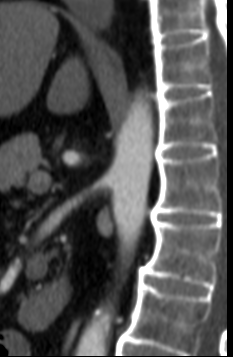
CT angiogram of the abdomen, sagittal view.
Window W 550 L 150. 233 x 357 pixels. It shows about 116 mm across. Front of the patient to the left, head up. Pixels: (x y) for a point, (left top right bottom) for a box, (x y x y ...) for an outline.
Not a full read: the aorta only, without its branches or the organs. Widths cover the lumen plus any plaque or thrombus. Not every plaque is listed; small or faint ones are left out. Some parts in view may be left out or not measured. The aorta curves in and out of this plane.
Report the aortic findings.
Abdominal aorta: (108 101 152 250)
- finding: single lumen, without aneurysm or stenosis
- size: greatest width here about 20 mm
Abdominal aorta: outline (97 308 101 308 102 313 111 315 108 317 110 328 104 333 104 355 76 355 82 337 94 321)
- finding: single lumen, without aneurysm or stenosis
- size: cut off-center by this plane